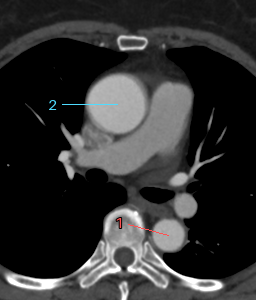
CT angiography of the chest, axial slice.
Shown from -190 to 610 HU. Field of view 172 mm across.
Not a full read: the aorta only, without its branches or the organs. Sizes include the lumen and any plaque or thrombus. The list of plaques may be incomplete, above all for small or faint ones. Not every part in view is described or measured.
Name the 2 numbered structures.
1. Lumen of the descending thoracic aorta.
2. Lumen of the ascending aorta.
Borderline calibre of the ascending aorta.